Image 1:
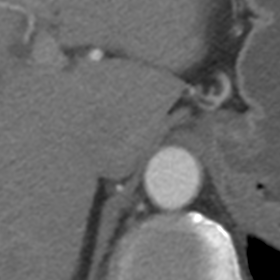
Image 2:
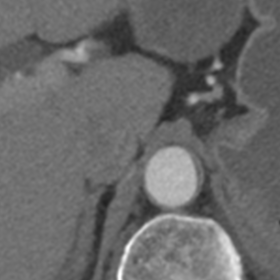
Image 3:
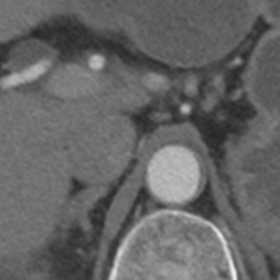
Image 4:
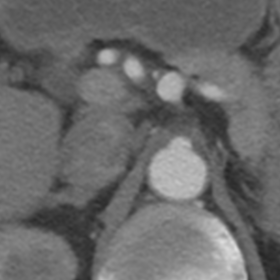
Axial CT angiogram series of the aorta from top to bottom.
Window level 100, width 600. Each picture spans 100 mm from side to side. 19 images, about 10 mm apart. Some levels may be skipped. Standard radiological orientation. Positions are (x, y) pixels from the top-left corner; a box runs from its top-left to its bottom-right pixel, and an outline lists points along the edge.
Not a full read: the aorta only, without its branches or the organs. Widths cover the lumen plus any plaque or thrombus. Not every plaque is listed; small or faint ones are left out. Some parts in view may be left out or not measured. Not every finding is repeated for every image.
Image 2. Aorta (145, 148)-(204, 207): single lumen, without aneurysm or stenosis, measuring 22 by 21 mm. Non-calcified wall material: (199, 172), on the left side.
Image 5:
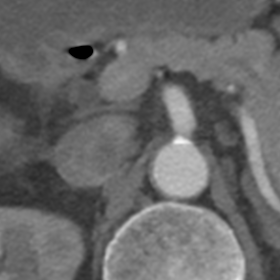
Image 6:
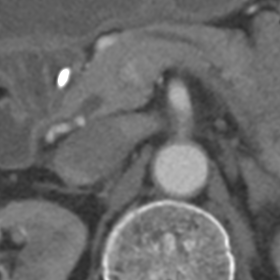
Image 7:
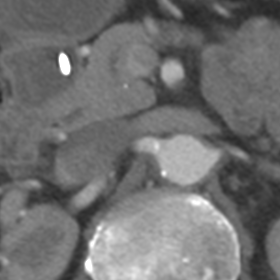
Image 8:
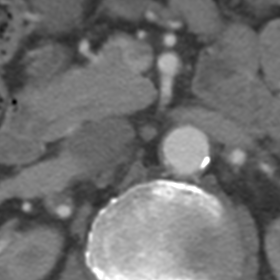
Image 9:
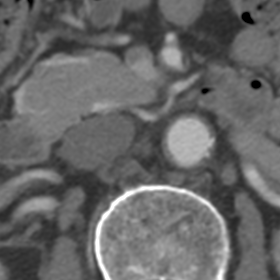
Image 8. Abdominal aorta (160, 127)-(209, 178): no aneurysm, dissection or stenosis, 19 x 18 mm. Wall calcification: (206, 160), on the left posterior side.
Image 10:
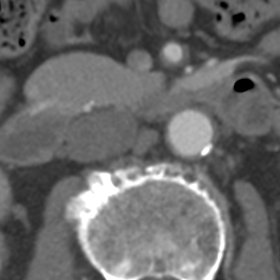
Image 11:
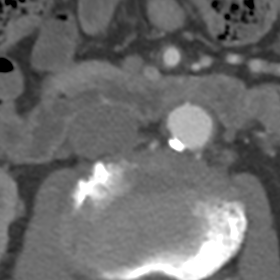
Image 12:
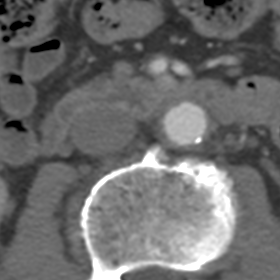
Image 11. Abdominal aorta (165, 104)-(213, 152): no aneurysm, dissection or stenosis, about 18 mm across. Contrast-filled lumen: (191, 126). Wall calcification: (173, 144), on the right posterior side.
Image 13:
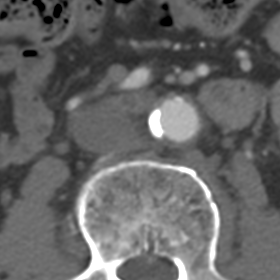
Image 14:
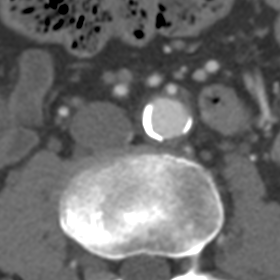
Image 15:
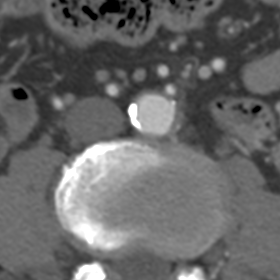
Image 13. Abdominal aorta (148, 99)-(198, 147): single lumen, without aneurysm or stenosis, 18 x 17 mm. Contrast-filled lumen: (179, 121). Non-calcified wall material: (164, 141), on the posterior side. Wall calcification: (157, 114), along the right wall.
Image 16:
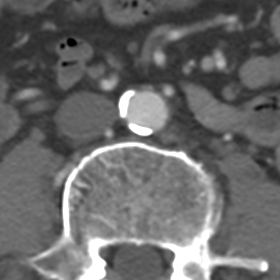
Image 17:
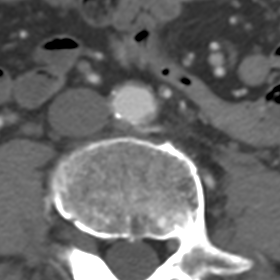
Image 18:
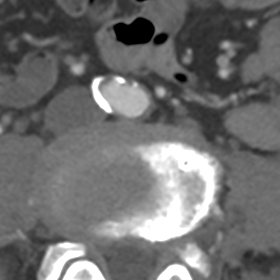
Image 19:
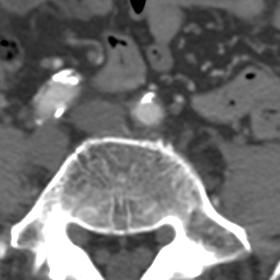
Image 16. Abdominal aorta (118, 87)-(168, 135): not aneurysmal, dissected or narrowed, diameter about 18 mm. Contrast-filled lumen: (146, 109). Wall calcification: (123, 102), along the right anterior wall; (139, 130), on the posterior side.
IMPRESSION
No aneurysm, dissection or stenosis on these images. Atherosclerosis, with calcified plaque and non-calcified plaque or thrombus.